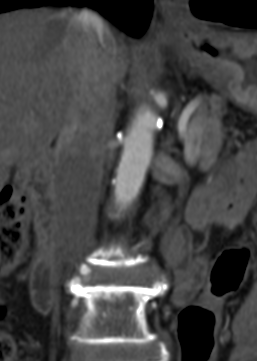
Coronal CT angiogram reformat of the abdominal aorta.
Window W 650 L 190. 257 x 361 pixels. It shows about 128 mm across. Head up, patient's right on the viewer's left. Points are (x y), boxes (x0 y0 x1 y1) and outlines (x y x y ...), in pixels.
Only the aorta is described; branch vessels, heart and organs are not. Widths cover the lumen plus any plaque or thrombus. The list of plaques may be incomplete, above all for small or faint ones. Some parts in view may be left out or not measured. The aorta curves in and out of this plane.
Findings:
Abdominal aorta outline (138 109 156 109 162 119 162 126 151 132 152 155 140 184 141 188 125 205 125 210 115 212 113 208 121 205 113 202 111 181 116 167 119 166 120 155 124 151 124 143 120 139 120 134 125 132 126 125): not aneurysmal, dissected or narrowed, cut off-center by this plane. Contrast-filled lumen: (135 157), near 270 HU. Non-calcified wall material: outline (135 112 137 113 135 120 127 131 126 125), about 110 HU. Wall calcification: (120 135); (159 123).
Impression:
No aneurysm, dissection or stenosis here. Atherosclerosis, with calcified plaque and non-calcified plaque or thrombus.